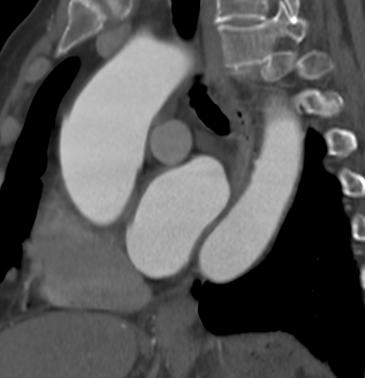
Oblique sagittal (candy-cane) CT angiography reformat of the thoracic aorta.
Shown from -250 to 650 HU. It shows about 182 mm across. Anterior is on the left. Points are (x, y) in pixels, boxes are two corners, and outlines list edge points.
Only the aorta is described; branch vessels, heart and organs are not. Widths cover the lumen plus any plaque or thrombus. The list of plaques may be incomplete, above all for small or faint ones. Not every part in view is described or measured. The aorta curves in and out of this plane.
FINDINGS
Aorta from the ascending part to the arch outline (143, 32) (146, 37) (153, 38) (156, 42) (172, 45) (181, 50) (189, 58) (189, 65) (149, 122) (143, 143) (141, 163) (135, 170) (127, 201) (113, 220) (99, 224) (80, 211) (66, 187) (60, 160) (63, 120) (71, 114) (75, 101) (97, 72) (135, 36): mild dilatation in the ascending part, greatest width here about 42 mm.
Descending thoracic aorta outline (279, 113) (291, 116) (298, 125) (298, 168) (291, 191) (259, 254) (234, 276) (213, 279) (202, 270) (201, 250) (209, 235) (227, 218) (250, 186) (268, 123): single lumen, without aneurysm or stenosis, greatest width here about 24 mm.
IMPRESSION
Mild dilatation of the ascending aorta.